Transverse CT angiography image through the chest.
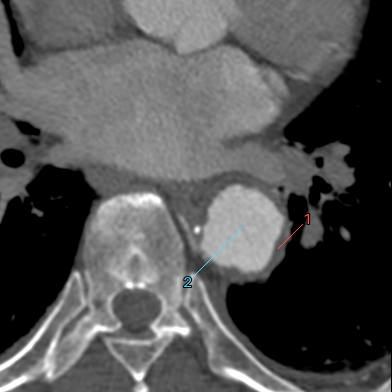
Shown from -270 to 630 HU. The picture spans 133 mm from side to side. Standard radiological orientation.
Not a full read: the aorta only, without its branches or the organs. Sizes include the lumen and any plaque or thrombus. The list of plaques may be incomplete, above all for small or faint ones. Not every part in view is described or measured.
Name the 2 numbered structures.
1. Non-calcified wall material in the descending thoracic aorta.
2. Lumen of the descending thoracic aorta.
No aneurysm, dissection or stenosis here. Non-calcified plaque or thrombus.